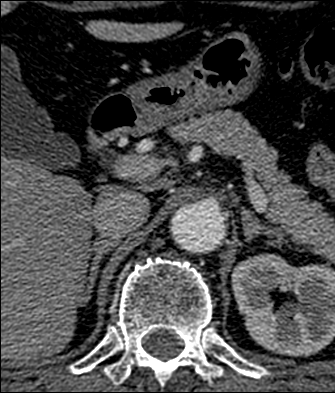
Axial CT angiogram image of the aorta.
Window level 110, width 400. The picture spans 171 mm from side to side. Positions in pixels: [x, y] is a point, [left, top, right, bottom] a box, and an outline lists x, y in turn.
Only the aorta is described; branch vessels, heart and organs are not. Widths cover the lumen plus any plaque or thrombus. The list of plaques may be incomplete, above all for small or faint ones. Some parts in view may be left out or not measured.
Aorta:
Aorta outline [208, 198, 214, 198, 218, 202, 223, 219, 224, 236, 214, 249, 206, 252, 189, 251, 173, 236, 173, 216, 185, 204, 193, 204]: single lumen, without aneurysm or stenosis, about 28 mm across.
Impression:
No aneurysm, dissection or stenosis here.